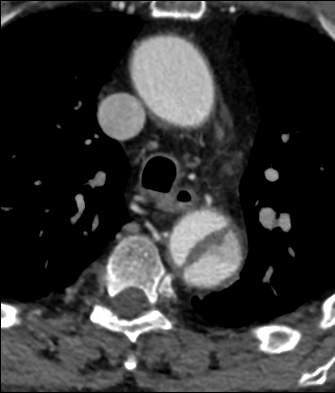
Axial CT angiogram image of the chest.
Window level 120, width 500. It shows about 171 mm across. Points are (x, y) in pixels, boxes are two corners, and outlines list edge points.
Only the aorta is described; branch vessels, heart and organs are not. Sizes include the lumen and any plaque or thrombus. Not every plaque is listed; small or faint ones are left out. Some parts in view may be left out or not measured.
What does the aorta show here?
Ascending aorta (134, 39)-(211, 123): slightly wide (borderline), with no dissection or stenosis, short axis about 36 mm (oblique cut). Lumen: near 230 HU.
Descending thoracic aorta (165, 211)-(245, 287): dissected, with a true and a false lumen, about 40 mm across. True lumen: (191, 230), on the right anterior side, near 260 HU. False lumen: outline (229, 233) (235, 240) (239, 257) (236, 268) (231, 274) (218, 283) (208, 286) (187, 282) (183, 276) (185, 270) (197, 263) (200, 257) (211, 250) (213, 246) (222, 245), on the left posterior side, about 230 HU. Non-calcified plaque or thrombus: (209, 240).
The ascending aorta is spared here and on the rest of the scan: Stanford type B.